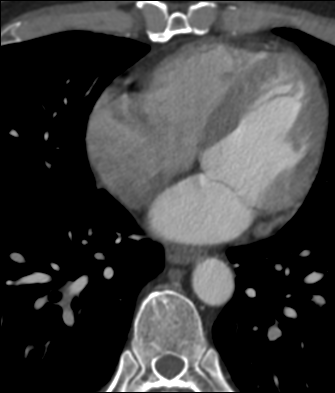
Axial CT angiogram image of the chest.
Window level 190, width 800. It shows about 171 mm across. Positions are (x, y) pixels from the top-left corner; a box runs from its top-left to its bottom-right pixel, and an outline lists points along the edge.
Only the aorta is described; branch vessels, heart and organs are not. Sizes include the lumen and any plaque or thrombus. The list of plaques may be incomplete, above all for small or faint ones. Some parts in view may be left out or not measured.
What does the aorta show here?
Descending thoracic aorta: (194, 258)-(232, 303)
- finding: not aneurysmal, dissected or narrowed
- size: measuring 24 by 20 mm